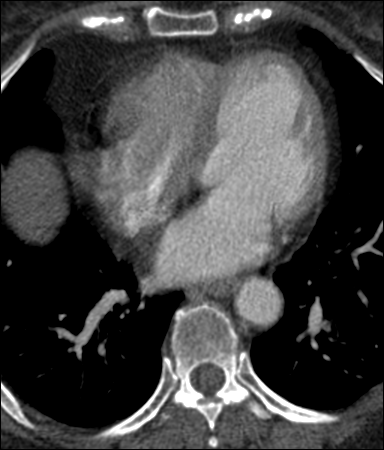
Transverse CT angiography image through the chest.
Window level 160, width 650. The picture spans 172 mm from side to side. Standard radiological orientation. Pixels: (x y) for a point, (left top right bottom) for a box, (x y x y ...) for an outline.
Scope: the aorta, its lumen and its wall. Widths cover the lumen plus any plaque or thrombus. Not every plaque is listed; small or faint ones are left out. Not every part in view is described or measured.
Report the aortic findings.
Descending thoracic aorta (236 279 279 327): no aneurysm, dissection or stenosis, 22 x 20 mm. Non-calcified plaque or thrombus: (250 324), on the posterior side.